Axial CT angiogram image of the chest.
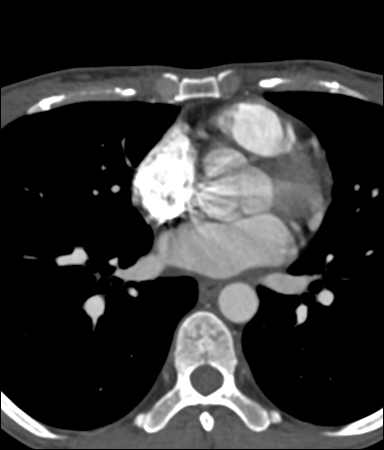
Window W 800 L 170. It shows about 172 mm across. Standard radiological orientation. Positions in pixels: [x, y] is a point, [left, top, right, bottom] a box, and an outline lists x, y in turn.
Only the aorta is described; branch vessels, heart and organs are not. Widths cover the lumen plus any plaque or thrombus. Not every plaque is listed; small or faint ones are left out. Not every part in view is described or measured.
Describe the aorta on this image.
Descending aorta outline [231, 284, 248, 285, 257, 299, 255, 311, 244, 321, 231, 320, 219, 306, 219, 294]: unremarkable, about 17 mm across. Lumen: about 330 HU.